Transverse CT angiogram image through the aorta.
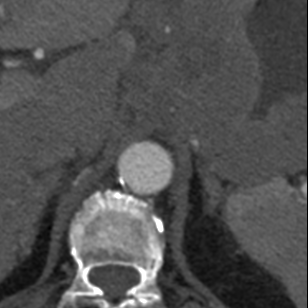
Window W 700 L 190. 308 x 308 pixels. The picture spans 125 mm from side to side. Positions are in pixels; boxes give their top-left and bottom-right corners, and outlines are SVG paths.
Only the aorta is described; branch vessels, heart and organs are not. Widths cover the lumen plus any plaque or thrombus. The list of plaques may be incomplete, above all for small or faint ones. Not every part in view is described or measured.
Findings:
Aorta x1=118 y1=144 x2=170 y2=192: single lumen, without aneurysm or stenosis, diameter about 21 mm. Contrast-filled lumen: near 280 HU. Calcified plaque: (x=121, y=181), along the right posterior wall.
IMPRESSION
No aneurysm, dissection or stenosis here. Atherosclerosis, with aortic wall calcification.